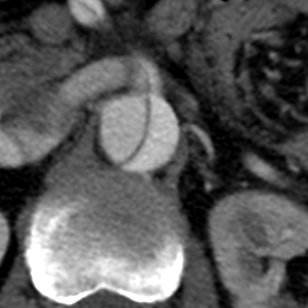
Transverse CT angiogram image through the aorta.
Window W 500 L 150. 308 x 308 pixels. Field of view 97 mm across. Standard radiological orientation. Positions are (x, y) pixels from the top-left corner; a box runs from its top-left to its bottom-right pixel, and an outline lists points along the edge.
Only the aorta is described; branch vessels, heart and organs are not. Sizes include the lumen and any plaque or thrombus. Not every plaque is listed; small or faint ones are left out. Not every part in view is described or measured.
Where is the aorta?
Outline (142, 85) (151, 85) (177, 119) (177, 143) (171, 155) (149, 173) (127, 171) (108, 152) (101, 134) (103, 107) (113, 99) (134, 95).
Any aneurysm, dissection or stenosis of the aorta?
Dissected, with a true and a false lumen.
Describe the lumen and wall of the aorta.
True lumen: outline (134, 95) (144, 96) (142, 137) (123, 160) (116, 160) (103, 144) (103, 107) (113, 99) (119, 102), along the right wall, about 220 HU. False lumen: outline (151, 88) (177, 119) (177, 143) (157, 167) (132, 171) (126, 165) (140, 151) (148, 134), along the left wall, near 260 HU.
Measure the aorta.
26 x 24 mm.